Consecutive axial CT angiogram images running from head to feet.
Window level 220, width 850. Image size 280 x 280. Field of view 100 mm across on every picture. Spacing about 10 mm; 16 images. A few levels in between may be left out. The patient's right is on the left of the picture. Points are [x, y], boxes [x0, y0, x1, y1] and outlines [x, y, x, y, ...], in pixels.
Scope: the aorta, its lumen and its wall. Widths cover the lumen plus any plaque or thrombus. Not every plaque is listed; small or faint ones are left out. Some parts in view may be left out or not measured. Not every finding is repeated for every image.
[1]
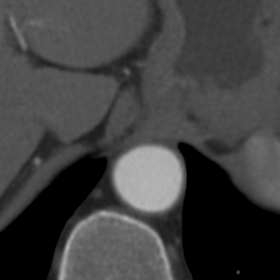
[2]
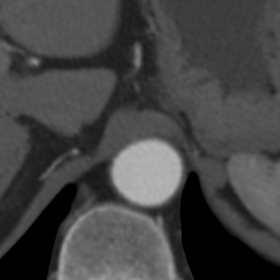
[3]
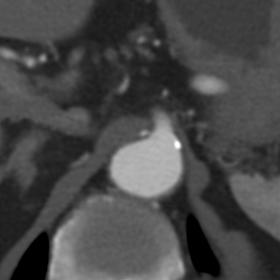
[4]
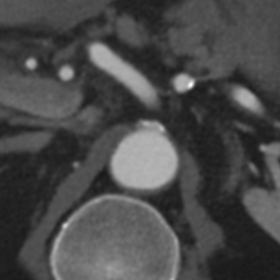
Image 3. Aorta [110, 126, 182, 198]: not aneurysmal, dissected or narrowed, 28 x 23 mm. Calcified plaque: [177, 144], on the left anterior side.
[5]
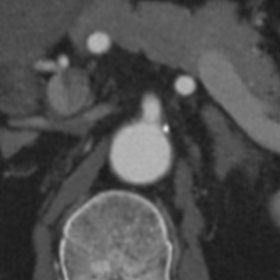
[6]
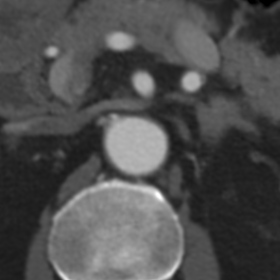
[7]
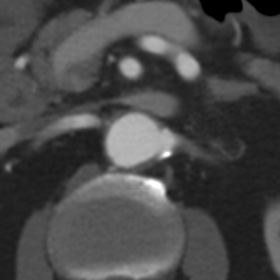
Image 5. Aorta [110, 118, 171, 183]: not aneurysmal, dissected or narrowed, 24 x 22 mm.
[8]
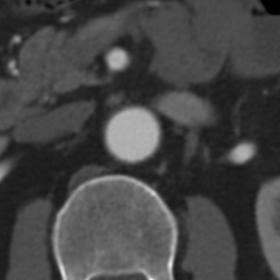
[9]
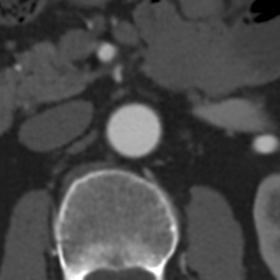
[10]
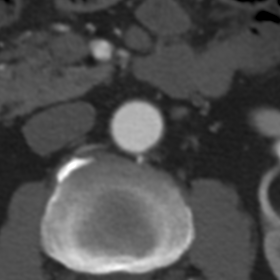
Image 8. Abdominal aorta [104, 107, 160, 161]: no aneurysm, dissection or stenosis, diameter about 20 mm.
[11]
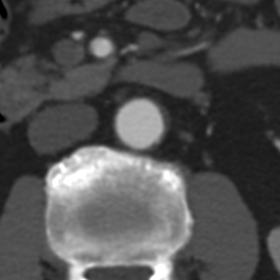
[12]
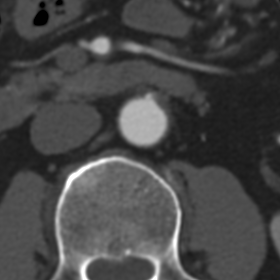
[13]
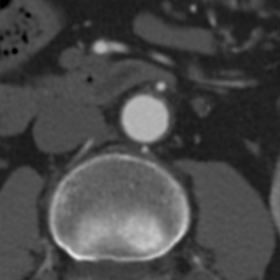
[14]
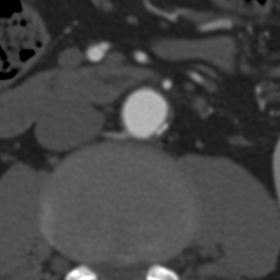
Image 12. Abdominal aorta [119, 96, 169, 146]: no aneurysm, dissection or stenosis, diameter about 18 mm.
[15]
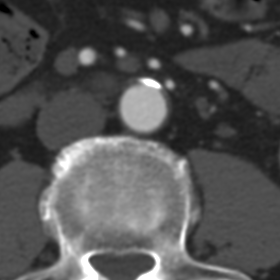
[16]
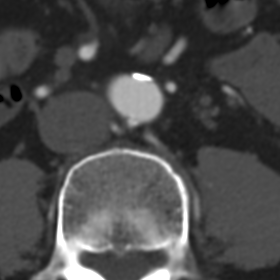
Image 16. Abdominal aorta [108, 72, 162, 123]: not aneurysmal, dissected or narrowed, measuring 20 by 18 mm. Calcified plaque: [138, 76], on the anterior side.
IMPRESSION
No aneurysm, dissection or stenosis on these images. Atherosclerosis, with aortic wall calcification.